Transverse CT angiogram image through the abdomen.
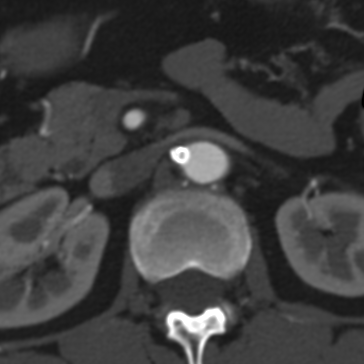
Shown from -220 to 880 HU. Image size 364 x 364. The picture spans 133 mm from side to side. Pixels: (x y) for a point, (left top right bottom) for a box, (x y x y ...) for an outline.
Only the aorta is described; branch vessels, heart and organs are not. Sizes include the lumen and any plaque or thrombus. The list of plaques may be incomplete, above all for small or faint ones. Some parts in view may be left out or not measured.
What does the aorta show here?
Abdominal aorta (177 141 228 182): not aneurysmal, dissected or narrowed, about 15 mm wide, cut at a slant. Contrast-filled lumen: (210 163), about 510 HU.